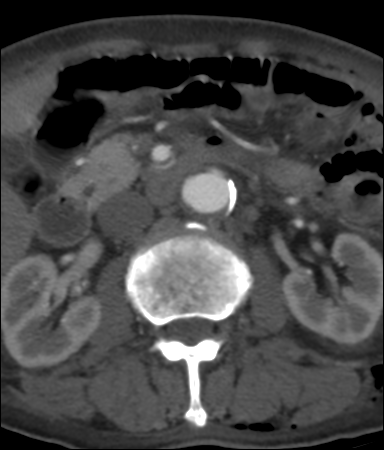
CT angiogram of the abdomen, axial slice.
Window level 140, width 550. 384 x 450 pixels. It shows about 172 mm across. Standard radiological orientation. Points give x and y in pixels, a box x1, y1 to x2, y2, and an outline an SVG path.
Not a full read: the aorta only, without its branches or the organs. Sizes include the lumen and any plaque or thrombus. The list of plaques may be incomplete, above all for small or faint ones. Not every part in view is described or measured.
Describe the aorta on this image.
Abdominal aorta: outline M199 167L218 168L233 180L236 186V200L228 212L213 218H200L183 207L179 197L180 183L189 171Z
- finding: non-enhancing thickening of the wall
- size: diameter about 25 mm
- contrast-filled lumen: outline M214 172L224 179L227 203L214 210L195 209L183 197L186 182L201 174Z, taking 55% of the vessel's area, near 260 HU
- wall thickening: outline M180 198L200 212L223 209V213L213 218H200L189 213L183 207Z, along the posterior wall; outline M199 167H214L215 170L212 173L197 174L183 181V177L189 171Z, along the right anterior wall; (x=223, y=174), on the left anterior side
- wall calcification: (x=233, y=191), on the left side